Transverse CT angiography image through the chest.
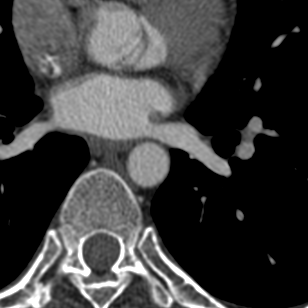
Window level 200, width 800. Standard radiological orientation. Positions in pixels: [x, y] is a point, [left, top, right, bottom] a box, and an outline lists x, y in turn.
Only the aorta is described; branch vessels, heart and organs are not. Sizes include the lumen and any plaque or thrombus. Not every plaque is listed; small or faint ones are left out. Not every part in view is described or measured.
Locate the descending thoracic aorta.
Outline [142, 143, 154, 143, 163, 150, 168, 159, 163, 177, 152, 185, 137, 183, 129, 175, 129, 154].
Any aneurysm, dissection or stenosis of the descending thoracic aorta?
Single lumen, without aneurysm or stenosis.
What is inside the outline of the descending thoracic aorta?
Lumen: near 280 HU.